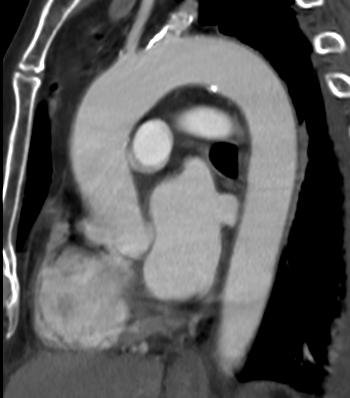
Oblique sagittal (candy-cane) CT angiogram reformat of the thoracic aorta.
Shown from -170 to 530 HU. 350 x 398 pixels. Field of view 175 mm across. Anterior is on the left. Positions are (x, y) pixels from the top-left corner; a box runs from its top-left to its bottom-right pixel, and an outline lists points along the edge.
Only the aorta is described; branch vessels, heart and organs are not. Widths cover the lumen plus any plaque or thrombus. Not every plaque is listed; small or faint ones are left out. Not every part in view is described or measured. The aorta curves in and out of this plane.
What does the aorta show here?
Aorta from the ascending part to the descending thoracic part outline (167, 25) (165, 37) (213, 37) (259, 57) (281, 85) (293, 120) (294, 176) (271, 277) (251, 336) (225, 367) (224, 293) (252, 156) (241, 105) (200, 81) (159, 96) (135, 120) (124, 148) (137, 206) (92, 206) (71, 156) (78, 111) (91, 85) (122, 55) (150, 47) (148, 40): not aneurysmal, dissected or narrowed, greatest width here about 28 mm. Wall calcification: (157, 37); (213, 88).